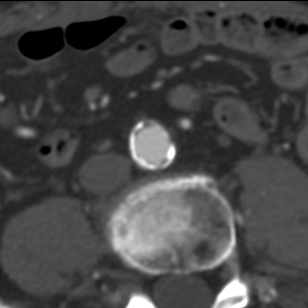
Axial CT angiography image of the abdomen.
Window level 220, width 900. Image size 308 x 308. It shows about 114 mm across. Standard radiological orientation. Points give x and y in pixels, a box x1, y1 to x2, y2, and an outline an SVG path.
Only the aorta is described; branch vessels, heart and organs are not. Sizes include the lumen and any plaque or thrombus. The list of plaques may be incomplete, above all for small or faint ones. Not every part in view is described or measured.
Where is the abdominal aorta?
x1=131 y1=121 x2=177 y2=168.
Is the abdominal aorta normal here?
Not aneurysmal, dissected or narrowed.
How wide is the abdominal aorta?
Diameter about 18 mm.
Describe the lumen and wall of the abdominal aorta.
Patent lumen: near 370 HU. Wall calcification: (x=171, y=153).